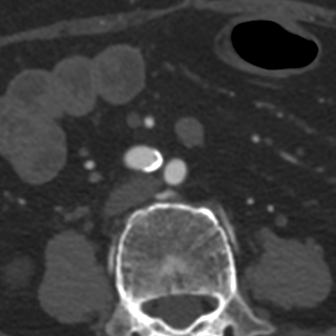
Axial CT angiogram image of the lower abdomen.
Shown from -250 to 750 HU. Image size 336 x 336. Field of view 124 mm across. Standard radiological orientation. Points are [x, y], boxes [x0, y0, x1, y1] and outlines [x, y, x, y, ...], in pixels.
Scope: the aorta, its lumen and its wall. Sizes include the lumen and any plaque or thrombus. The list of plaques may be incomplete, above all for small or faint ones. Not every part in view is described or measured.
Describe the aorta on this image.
Right iliac artery: [126, 146, 161, 173]
- finding: no aneurysm, dissection or stenosis
- size: about 10 mm wide, cut at a slant
- contrast-filled lumen: outline [136, 146, 150, 149, 150, 160, 139, 169, 126, 163, 126, 154]
- calcified plaque: [156, 165], on the left posterior side
Left iliac artery: [164, 161, 185, 183]
- finding: no aneurysm, dissection or stenosis
- size: about 8 mm wide, cut at a slant